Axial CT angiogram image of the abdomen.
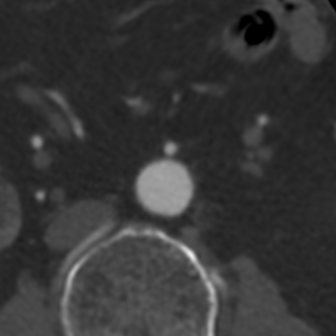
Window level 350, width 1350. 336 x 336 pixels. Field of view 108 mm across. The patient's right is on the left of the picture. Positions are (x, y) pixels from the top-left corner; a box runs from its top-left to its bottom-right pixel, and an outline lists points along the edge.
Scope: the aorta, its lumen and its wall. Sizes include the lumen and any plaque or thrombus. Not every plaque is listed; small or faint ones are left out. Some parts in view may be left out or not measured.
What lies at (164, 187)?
Lumen of the abdominal aorta.
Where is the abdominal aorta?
(137, 161)-(190, 215).
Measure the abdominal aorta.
18 x 17 mm.
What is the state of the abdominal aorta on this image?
No aneurysm, dissection or stenosis.
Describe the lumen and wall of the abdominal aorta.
Lumen: about 500 HU.